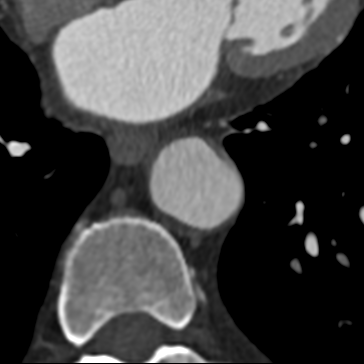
Axial CT angiogram image of the chest.
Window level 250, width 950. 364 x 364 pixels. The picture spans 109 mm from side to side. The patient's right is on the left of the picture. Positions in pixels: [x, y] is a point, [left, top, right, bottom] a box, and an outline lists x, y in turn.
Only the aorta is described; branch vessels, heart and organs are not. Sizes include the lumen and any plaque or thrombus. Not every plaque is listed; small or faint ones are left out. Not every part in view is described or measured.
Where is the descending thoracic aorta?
[149, 138, 242, 231].
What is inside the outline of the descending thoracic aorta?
Contrast-filled lumen: near 360 HU.
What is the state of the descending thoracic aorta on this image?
Single lumen, without aneurysm or stenosis.
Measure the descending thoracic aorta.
Measuring 29 by 26 mm.